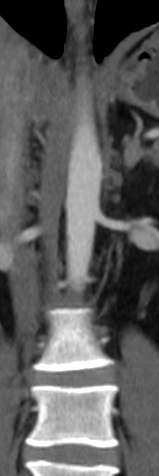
Coronal CT angiography reformat of the abdominal aorta.
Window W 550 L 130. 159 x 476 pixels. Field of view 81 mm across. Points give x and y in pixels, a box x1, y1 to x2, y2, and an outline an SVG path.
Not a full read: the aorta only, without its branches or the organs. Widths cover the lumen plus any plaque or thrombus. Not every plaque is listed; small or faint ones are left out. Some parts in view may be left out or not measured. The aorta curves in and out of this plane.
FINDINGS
Abdominal aorta outline M85 123H88L92 129V140L96 145V153L100 161L99 187L96 196L100 218L92 223V238L85 265V276L79 284H74L70 279L69 270L70 237L68 234L67 196L73 145L78 127Z: normal, up to about 16 mm wide on this picture.
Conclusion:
Normal aorta here.